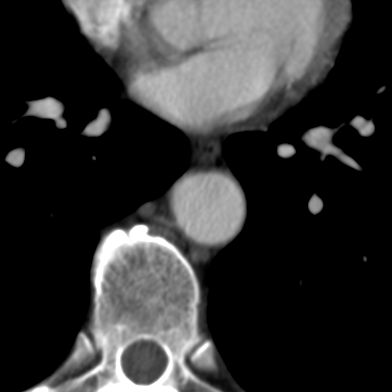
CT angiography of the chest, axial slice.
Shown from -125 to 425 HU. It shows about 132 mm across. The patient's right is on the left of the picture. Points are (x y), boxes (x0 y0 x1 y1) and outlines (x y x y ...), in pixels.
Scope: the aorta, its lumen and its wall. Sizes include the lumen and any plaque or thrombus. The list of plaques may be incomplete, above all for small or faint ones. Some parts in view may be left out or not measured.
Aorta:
Descending aorta (172 174 243 243): no aneurysm, dissection or stenosis, measuring 25 by 24 mm. Patent lumen: about 240 HU.
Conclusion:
No aneurysm, dissection or stenosis here.